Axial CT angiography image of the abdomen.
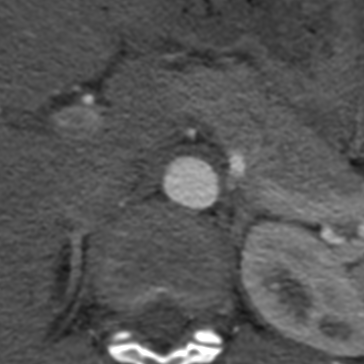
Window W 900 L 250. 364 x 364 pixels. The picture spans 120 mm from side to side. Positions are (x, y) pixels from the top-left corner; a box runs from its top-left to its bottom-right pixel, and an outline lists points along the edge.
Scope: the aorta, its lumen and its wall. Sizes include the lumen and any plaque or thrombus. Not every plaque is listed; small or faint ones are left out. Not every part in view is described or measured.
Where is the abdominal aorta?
Outline (181, 157) (204, 161) (216, 175) (216, 199) (210, 205) (190, 207) (167, 194) (165, 175).
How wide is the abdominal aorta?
About 17 mm across.
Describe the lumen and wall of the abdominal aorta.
Contrast-filled lumen: near 370 HU.
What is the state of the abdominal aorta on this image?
Unremarkable.